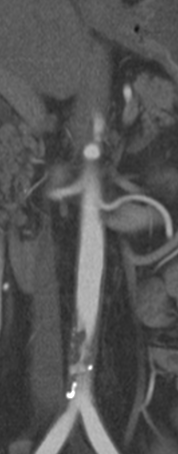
Coronal CT angiogram reformat of the abdominal aorta.
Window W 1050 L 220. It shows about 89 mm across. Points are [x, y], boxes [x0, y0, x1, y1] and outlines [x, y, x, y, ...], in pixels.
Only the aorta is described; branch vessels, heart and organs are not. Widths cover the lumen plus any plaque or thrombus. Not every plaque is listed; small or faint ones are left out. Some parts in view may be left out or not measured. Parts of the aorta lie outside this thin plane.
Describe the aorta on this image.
[{"segment": "abdominal aorta", "location": "[80, 185, 102, 252]", "finding": "no aneurysm, dissection or stenosis", "size": "only partly in this plane"},
{"segment": "abdominal aorta", "location": "outline [84, 250, 101, 250, 99, 279, 103, 290, 89, 386, 94, 388, 90, 400, 97, 411, 96, 415, 80, 412, 63, 415, 67, 412, 60, 410, 65, 406, 65, 394, 70, 391, 72, 381, 76, 280, 80, 252]", "finding": "wall thickened by plaque or thrombus, with at most mild narrowing of the lumen", "size": "up to about 12 mm wide on this picture", "patent lumen": "outline [84, 378, 88, 379, 86, 382, 89, 400, 95, 413, 82, 415, 81, 411, 77, 410, 74, 415, 67, 415, 69, 402, 76, 395, 75, 388]; outline [84, 250, 101, 251, 96, 316, 89, 336, 83, 326, 80, 330, 77, 329, 77, 322, 80, 319, 77, 308, 78, 270, 80, 254]", "non-calcified wall material": "[76, 318]; [79, 339]", "wall calcification": "[71, 395]; [74, 385]; [90, 367]"}]